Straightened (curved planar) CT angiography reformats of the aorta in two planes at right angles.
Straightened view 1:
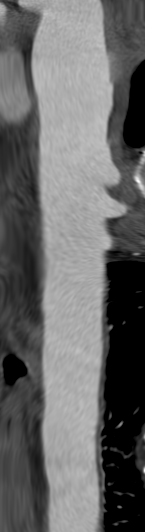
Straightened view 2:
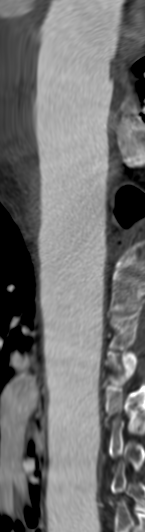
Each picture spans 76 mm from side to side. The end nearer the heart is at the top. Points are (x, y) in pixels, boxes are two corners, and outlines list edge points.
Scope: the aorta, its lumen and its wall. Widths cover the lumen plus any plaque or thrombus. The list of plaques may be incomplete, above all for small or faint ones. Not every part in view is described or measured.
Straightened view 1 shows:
Aorta from the ascending part to the descending thoracic part (26, 0)-(120, 531): mildly dilated in the ascending part, up to about 40 mm wide on this picture. Non-calcified plaque or thrombus: (98, 433).
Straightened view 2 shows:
Aorta from the ascending part to the descending thoracic part (34, 0)-(117, 531): borderline in width in the ascending part, below aneurysm size; no dissection or stenosis, greatest width here about 39 mm. Non-calcified plaque or thrombus: (99, 474).
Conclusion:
Mild dilatation of the ascending aorta. Borderline calibre of the ascending aorta. Atherosclerosis, with non-calcified plaque or thrombus.